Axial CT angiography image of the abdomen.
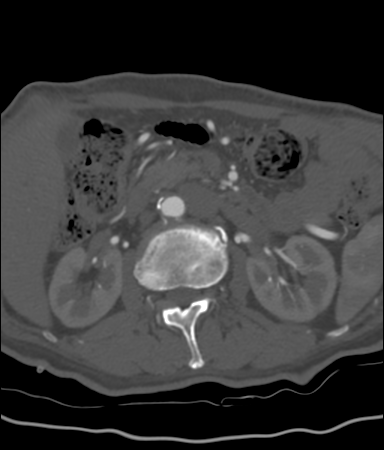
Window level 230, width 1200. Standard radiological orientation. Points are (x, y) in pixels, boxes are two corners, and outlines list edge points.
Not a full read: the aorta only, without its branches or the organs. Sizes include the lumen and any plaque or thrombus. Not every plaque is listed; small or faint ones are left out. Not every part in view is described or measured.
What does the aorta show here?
Abdominal aorta (158, 195)-(185, 218): no aneurysm, dissection or stenosis. Contrast-filled lumen: about 470 HU. Calcified plaque: (159, 206), on the right side.